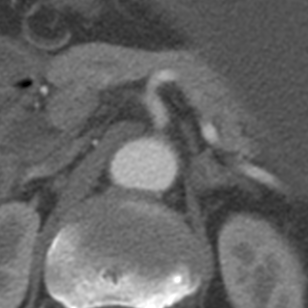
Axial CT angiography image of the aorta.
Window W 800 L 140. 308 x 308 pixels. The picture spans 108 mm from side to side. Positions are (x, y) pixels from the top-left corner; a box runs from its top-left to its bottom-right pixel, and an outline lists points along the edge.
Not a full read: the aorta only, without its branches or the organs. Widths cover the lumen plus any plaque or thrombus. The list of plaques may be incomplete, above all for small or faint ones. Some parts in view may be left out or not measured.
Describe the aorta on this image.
Aorta outline (134, 135) (160, 135) (173, 148) (177, 158) (173, 183) (154, 197) (128, 195) (111, 174) (115, 148): not aneurysmal, dissected or narrowed, about 23 mm across. Lumen: outline (138, 141) (161, 142) (171, 152) (175, 172) (165, 187) (126, 187) (115, 181) (111, 162) (127, 144), about 300 HU. Non-calcified plaque or thrombus: (141, 192), on the posterior side.